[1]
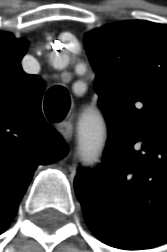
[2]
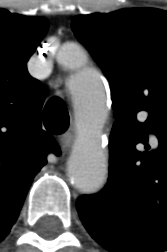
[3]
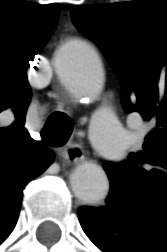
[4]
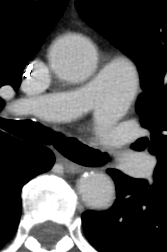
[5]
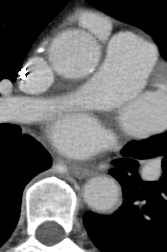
Axial CT series of the aorta from top to bottom.
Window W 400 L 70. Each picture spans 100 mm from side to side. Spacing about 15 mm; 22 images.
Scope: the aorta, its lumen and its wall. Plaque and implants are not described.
Images 1 to 5: ascending aorta, aortic arch and descending thoracic aorta.
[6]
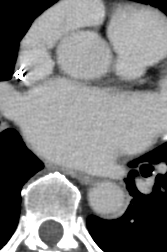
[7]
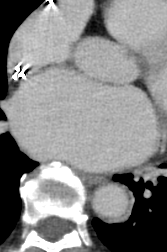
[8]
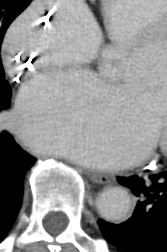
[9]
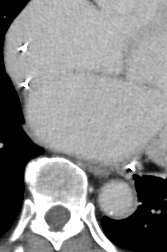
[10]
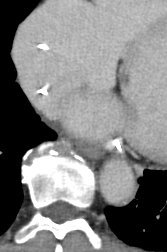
Images 6 to 10: ascending aorta and descending thoracic aorta.
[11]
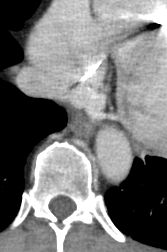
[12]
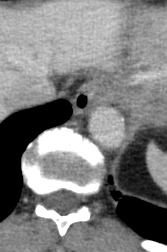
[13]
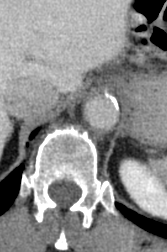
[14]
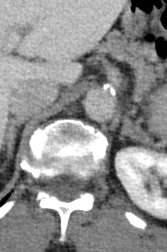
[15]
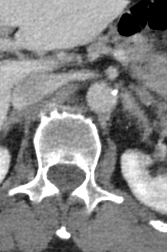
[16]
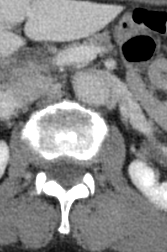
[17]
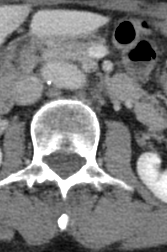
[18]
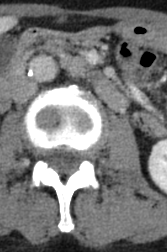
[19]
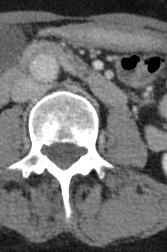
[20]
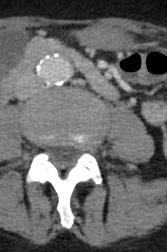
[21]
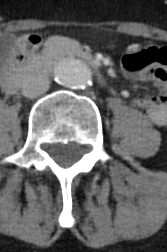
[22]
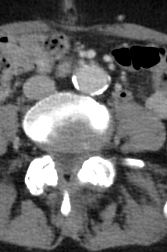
Images 20 to 22: abdominal aorta.
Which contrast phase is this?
Venous phase. The aortic blood measures about 140 HU.
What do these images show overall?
No aneurysm or dissection.